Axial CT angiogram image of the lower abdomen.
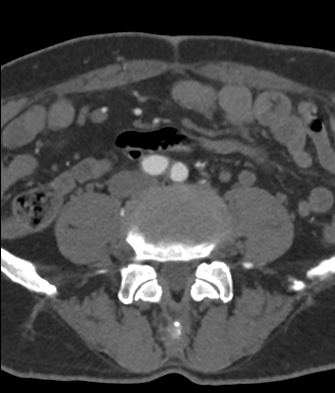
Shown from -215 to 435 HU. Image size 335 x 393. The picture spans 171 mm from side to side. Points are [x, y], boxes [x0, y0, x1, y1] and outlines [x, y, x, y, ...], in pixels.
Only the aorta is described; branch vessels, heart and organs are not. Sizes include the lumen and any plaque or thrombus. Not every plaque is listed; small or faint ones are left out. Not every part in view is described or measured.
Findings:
Right iliac artery outline [149, 156, 164, 157, 167, 165, 159, 173, 149, 173, 143, 168, 143, 161]: no aneurysm, dissection or stenosis, about 9 mm wide, cut at a slant.
Left iliac artery outline [174, 164, 185, 166, 186, 176, 182, 180, 173, 180, 170, 177]: not aneurysmal, dissected or narrowed, 10 x 9 mm.
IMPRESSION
No aneurysm, dissection or stenosis here.